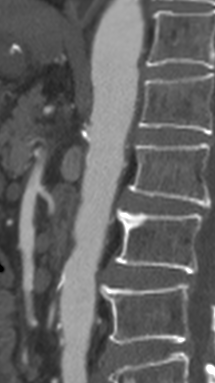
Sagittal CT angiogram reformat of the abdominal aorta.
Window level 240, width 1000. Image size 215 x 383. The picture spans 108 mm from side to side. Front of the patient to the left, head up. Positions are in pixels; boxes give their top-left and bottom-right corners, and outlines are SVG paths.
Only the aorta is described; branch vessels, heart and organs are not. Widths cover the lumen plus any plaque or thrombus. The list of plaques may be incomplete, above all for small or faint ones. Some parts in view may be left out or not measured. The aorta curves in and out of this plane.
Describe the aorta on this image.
Aorta from the descending thoracic part to the abdominal part outline M116 0H137L143 52L135 61L134 109L123 139L126 167L115 181L106 244L95 264L84 362H63L57 279L77 247L84 202L91 144L83 125L93 112V46Z: single lumen, without aneurysm or stenosis, greatest width here about 23 mm. Calcified plaque: (x=63, y=278); (x=84, y=134).